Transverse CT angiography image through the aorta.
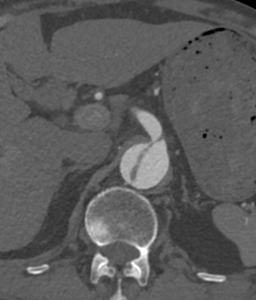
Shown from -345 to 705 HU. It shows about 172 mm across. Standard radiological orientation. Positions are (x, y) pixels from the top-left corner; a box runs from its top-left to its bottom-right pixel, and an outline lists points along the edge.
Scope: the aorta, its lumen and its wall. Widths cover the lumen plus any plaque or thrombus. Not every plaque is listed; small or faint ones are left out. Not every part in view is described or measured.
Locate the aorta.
(120, 141)-(168, 188).
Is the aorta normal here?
Dissection.
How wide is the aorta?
Measuring 35 by 30 mm.
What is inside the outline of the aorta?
True lumen: outline (140, 143) (143, 143) (145, 147) (139, 152) (138, 159) (131, 166) (126, 180) (120, 171) (121, 158) (130, 147), on the right side, near 360 HU. False lumen: (153, 167), on the left posterior side, about 370 HU.